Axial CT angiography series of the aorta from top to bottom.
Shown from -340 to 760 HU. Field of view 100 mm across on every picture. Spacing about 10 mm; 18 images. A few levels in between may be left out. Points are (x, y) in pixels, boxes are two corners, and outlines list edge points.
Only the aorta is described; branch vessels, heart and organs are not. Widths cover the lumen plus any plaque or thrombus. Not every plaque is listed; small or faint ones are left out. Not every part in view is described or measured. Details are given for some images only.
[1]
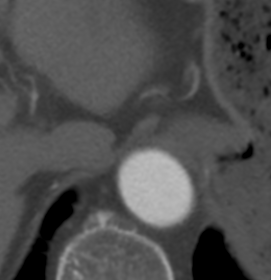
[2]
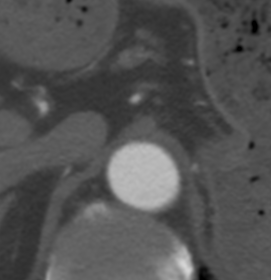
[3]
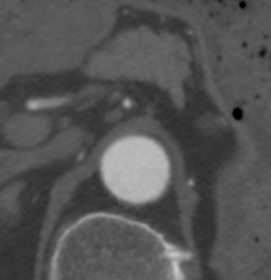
Image 3. Aorta outline (124, 136) (145, 136) (162, 147) (168, 159) (168, 178) (157, 197) (131, 202) (120, 199) (107, 188) (102, 177) (102, 156) (111, 144): unremarkable, diameter about 25 mm.
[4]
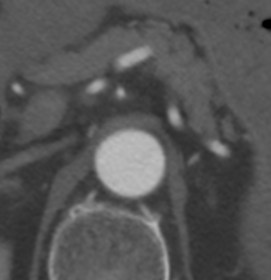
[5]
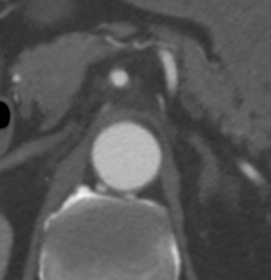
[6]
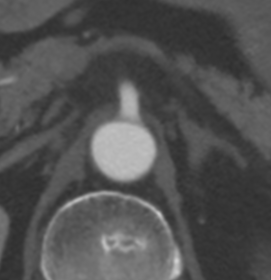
Image 4. Aorta outline (124, 129) (150, 135) (159, 144) (164, 156) (161, 178) (149, 192) (140, 195) (113, 192) (96, 171) (96, 150) (100, 144) (116, 131): normal, diameter about 25 mm.
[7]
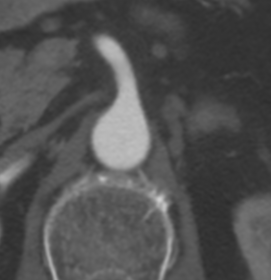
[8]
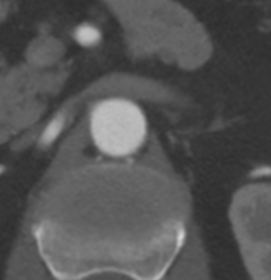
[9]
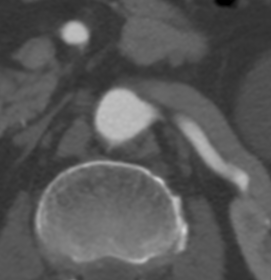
Image 8. Abdominal aorta outline (111, 98) (122, 98) (135, 104) (144, 117) (141, 144) (126, 155) (104, 152) (94, 142) (91, 133) (93, 107): unremarkable, 22 x 20 mm.
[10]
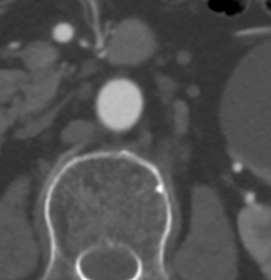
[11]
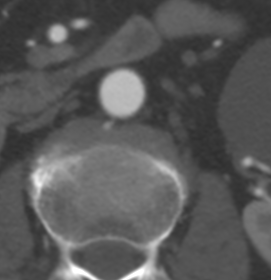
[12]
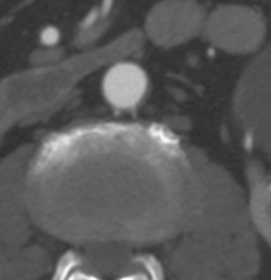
Image 10. Abdominal aorta outline (111, 80) (127, 80) (141, 95) (141, 111) (137, 119) (122, 130) (107, 126) (98, 115) (98, 95): normal, measuring 19 by 16 mm.
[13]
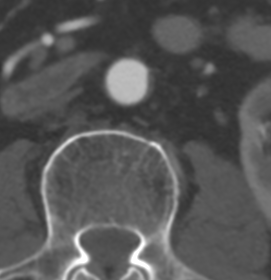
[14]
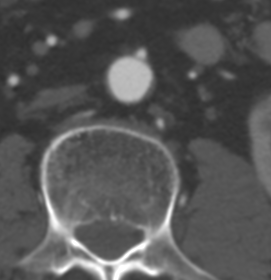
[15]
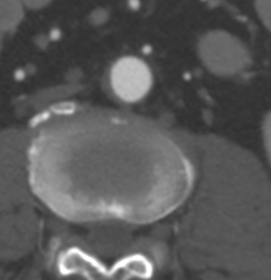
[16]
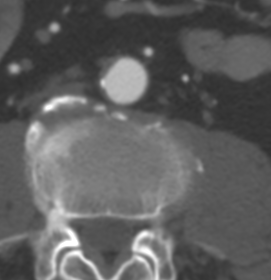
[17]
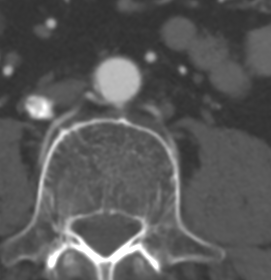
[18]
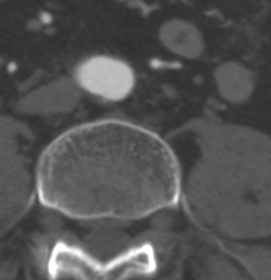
Image 14. Abdominal aorta outline (122, 57) (141, 57) (155, 71) (155, 90) (140, 105) (122, 105) (107, 90) (107, 72): single lumen, without aneurysm or stenosis, diameter about 18 mm. Lumen: (129, 78). Non-calcified plaque or thrombus: (150, 91), on the left posterior side.
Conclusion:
No aneurysm, dissection or stenosis on these images. Non-calcified plaque or thrombus.